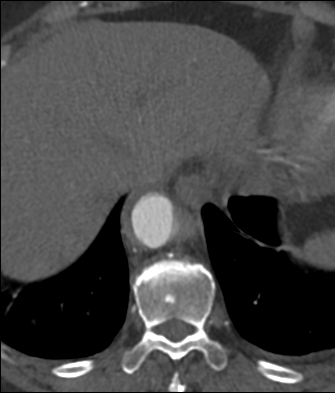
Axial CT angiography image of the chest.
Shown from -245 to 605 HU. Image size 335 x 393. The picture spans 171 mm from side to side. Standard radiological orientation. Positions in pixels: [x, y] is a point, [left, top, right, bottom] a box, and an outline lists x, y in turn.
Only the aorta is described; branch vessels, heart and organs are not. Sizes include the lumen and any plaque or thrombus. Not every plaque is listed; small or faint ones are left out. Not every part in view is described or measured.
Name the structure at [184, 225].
Non-calcified wall material in the descending aorta.
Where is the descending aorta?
[121, 191, 195, 247].
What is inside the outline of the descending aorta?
Patent lumen: outline [148, 194, 157, 194, 167, 198, 172, 207, 172, 228, 174, 230, 164, 243, 157, 247, 144, 244, 136, 236, 132, 225, 132, 211, 136, 203, 141, 197]. Non-calcified wall material: outline [144, 191, 148, 193, 140, 197, 131, 211, 131, 225, 138, 239, 136, 241, 126, 234, 122, 226, 121, 215, 126, 202, 134, 195, 142, 194], along the right wall; outline [170, 198, 181, 203, 192, 215, 195, 221, 195, 232, 183, 241, 167, 244, 166, 241, 175, 230], along the left wall.
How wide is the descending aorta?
Short axis about 27 mm (oblique cut).
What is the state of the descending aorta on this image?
No dissection or stenosis seen; the true width is hard to judge on this cut.